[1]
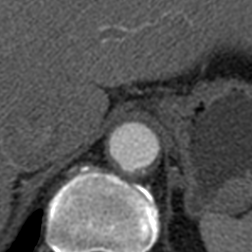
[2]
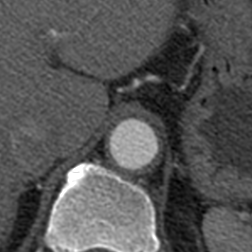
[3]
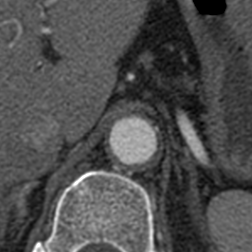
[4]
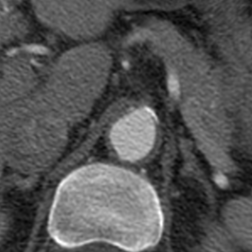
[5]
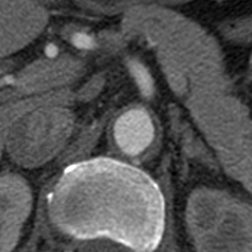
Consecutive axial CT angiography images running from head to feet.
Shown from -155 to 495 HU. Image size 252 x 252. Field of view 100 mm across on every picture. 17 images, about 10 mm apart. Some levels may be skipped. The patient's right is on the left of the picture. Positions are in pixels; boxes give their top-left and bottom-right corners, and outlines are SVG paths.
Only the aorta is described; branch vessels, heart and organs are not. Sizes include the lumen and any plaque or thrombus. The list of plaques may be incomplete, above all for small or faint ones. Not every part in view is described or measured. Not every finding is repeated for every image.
Image 5. Abdominal aorta outline M131 109H142L153 126L151 140L137 154H127L115 138L117 119Z: single lumen, without aneurysm or stenosis, measuring 18 by 15 mm.
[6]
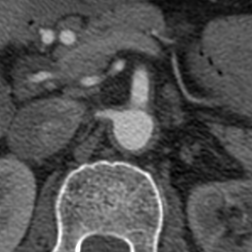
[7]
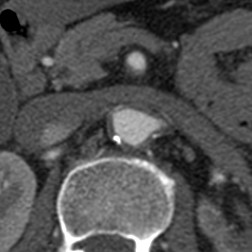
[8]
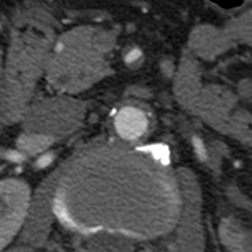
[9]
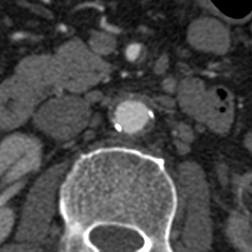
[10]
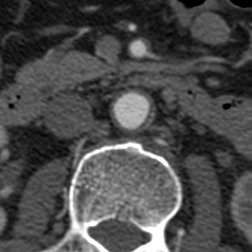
Image 9. Abdominal aorta outline M125 101H139L149 111L148 120L134 132H119L115 128L117 107Z: no aneurysm, dissection or stenosis, 15 x 12 mm. Calcified plaque: (x=118, y=127), on the right posterior side.
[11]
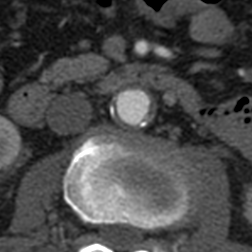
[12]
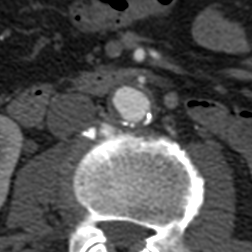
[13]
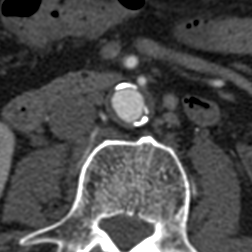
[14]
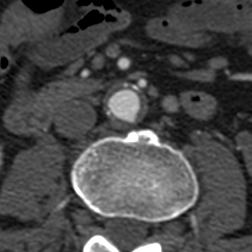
Image 13. Abdominal aorta outline M124 82L139 87V94L146 106V118L142 122L129 123L113 108V94Z: single lumen, without aneurysm or stenosis, about 12 mm wide, cut at a slant. Contrast-filled lumen: (x=133, y=104). Calcified plaque: (x=122, y=85), along the anterior wall; (x=144, y=119), on the left posterior side.
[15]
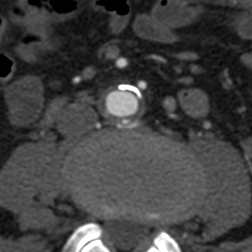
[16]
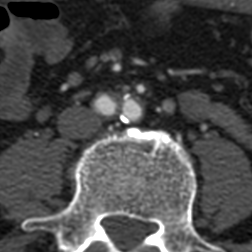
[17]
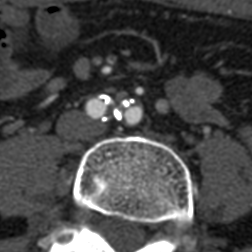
Image 16. Right iliac artery outline M100 97H108L114 103L111 113H102L96 107Z: no aneurysm, dissection or stenosis, about 7 mm wide, cut at a slant. Left iliac artery outline M125 101H134L139 106V115L131 123H123L118 114V108Z: not aneurysmal, dissected or narrowed, short axis about 8 mm (oblique cut). Calcified plaque: (x=124, y=119), along the right posterior wall.
Impression:
No aneurysm, dissection or stenosis on these images. Atherosclerosis, with calcified plaque.